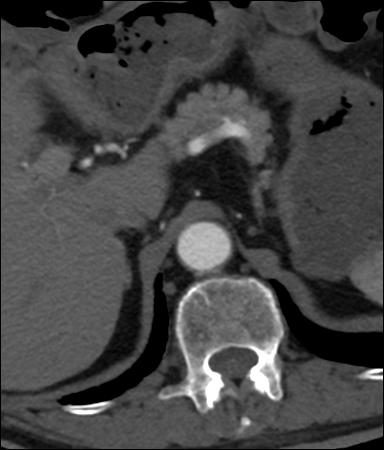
CT angiography of the aorta, axial slice.
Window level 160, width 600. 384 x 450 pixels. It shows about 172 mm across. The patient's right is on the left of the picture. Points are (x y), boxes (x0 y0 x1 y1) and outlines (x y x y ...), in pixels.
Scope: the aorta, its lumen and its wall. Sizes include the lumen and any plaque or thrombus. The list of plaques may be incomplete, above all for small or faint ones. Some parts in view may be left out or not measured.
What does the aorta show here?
Aorta (179 222 230 269): single lumen, without aneurysm or stenosis, measuring 24 by 21 mm.